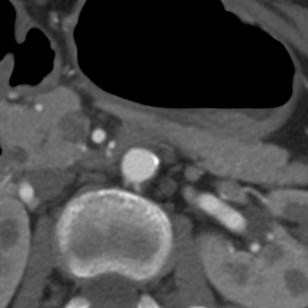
Axial CT angiogram image of the abdomen.
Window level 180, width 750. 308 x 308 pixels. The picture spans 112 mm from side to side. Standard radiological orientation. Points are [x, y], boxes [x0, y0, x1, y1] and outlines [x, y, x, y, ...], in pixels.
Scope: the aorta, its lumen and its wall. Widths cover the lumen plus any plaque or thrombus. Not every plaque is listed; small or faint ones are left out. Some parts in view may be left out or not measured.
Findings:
Abdominal aorta outline [130, 149, 147, 149, 157, 157, 155, 171, 142, 183, 128, 181, 121, 170, 123, 156]: not aneurysmal, dissected or narrowed, diameter about 13 mm. Contrast-filled lumen: near 350 HU. Calcified plaque: [156, 161], along the left wall.
Summary:
No aneurysm, dissection or stenosis here. Atherosclerosis, with calcified plaque.